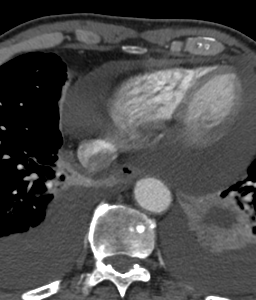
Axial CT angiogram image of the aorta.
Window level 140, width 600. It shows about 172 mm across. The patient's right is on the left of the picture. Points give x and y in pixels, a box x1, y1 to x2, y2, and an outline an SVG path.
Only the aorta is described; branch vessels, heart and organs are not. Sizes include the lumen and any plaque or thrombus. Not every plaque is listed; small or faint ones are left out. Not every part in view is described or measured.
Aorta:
Aorta x1=135 y1=179 x2=169 y2=211: single lumen, without aneurysm or stenosis, measuring 25 by 20 mm.
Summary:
No aneurysm, dissection or stenosis here.